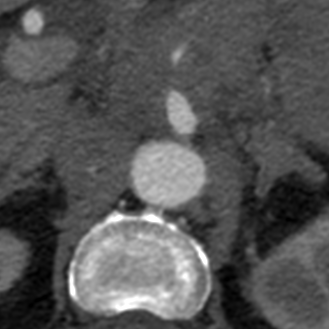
CT angiogram of the abdomen, axial slice.
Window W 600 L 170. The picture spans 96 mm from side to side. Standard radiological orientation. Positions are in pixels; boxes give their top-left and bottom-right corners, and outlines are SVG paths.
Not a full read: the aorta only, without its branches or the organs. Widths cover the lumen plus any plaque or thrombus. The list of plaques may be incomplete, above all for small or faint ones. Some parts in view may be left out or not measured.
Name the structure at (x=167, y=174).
Contrast-filled lumen of the abdominal aorta.
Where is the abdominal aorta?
x1=134 y1=145 x2=205 y2=206.
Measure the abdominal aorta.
21 x 18 mm.
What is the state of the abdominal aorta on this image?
Not aneurysmal, dissected or narrowed.
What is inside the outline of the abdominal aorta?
Contrast-filled lumen: about 270 HU.